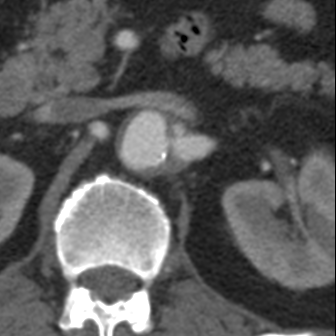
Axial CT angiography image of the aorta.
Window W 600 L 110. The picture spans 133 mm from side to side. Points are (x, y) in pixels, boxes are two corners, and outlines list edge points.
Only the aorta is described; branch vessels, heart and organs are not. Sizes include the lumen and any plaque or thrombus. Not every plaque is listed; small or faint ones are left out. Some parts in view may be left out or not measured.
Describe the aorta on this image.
Aorta outline (142, 112) (157, 113) (167, 125) (179, 127) (186, 134) (194, 135) (198, 139) (196, 153) (164, 175) (135, 172) (121, 156) (121, 146) (128, 126): dissection, with two lumens, 30 x 24 mm. True lumen: outline (142, 112) (157, 113) (164, 120) (165, 128) (161, 134) (168, 141) (164, 148) (159, 148) (146, 161) (144, 168) (133, 168) (121, 156) (121, 151) (128, 126), on the right anterior side. False lumen: (186, 147), on the left side, about 210 HU. Non-calcified plaque or thrombus: (175, 161), on the left posterior side, near 60 HU.